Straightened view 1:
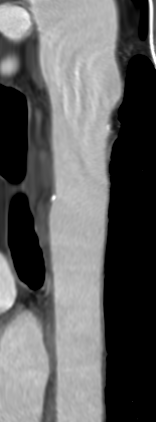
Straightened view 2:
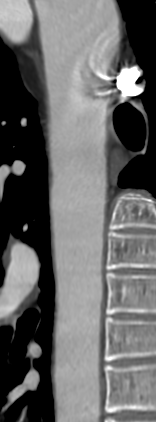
Straightened (curved planar) CT angiogram reformats of the aorta in two planes at right angles.
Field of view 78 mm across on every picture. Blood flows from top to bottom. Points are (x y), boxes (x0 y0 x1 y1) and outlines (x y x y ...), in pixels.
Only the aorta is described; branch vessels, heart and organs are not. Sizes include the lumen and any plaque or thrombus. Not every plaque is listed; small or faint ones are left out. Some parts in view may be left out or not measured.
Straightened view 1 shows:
Aorta from the ascending part to the descending thoracic part: outline (28 0 112 0 115 9 113 60 119 79 106 119 108 134 103 149 106 199 98 276 100 421 58 421 57 416 58 363 50 236 50 212 56 190 54 111 49 86 41 70 40 31)
- finding: borderline in width in the ascending part, below aneurysm size; no dissection or stenosis
- size: greatest width here about 37 mm
- wall calcification: (54 197)
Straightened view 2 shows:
Aorta from the ascending part to the descending thoracic part: outline (35 0 112 0 117 18 114 76 111 78 114 88 108 99 102 145 105 201 99 271 97 421 57 421 55 372 59 304 52 210 52 113)
- finding: borderline calibre in the ascending part; not dissected or narrowed
- size: greatest width here about 37 mm
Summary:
Borderline calibre of the ascending aorta. Atherosclerosis, with aortic wall calcification.